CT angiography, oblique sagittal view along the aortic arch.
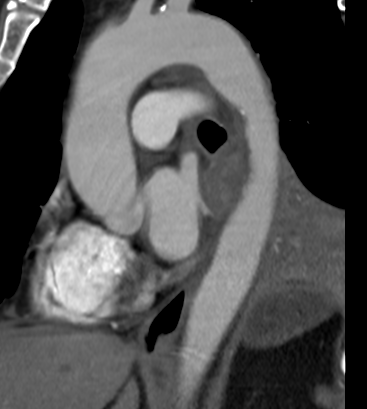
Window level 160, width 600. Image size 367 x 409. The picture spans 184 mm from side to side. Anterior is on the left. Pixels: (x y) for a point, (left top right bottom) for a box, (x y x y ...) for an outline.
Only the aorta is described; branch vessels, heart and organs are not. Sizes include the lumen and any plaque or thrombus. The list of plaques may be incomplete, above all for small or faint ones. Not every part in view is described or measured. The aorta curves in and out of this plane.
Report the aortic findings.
Aorta from the ascending part to the descending thoracic part (66 5 277 393): single lumen, without dissection or stenosis; this cut does not show the true width, up to about 30 mm wide on this picture. Non-calcified wall material: (241 183); (266 86). Wall calcification: (163 8).